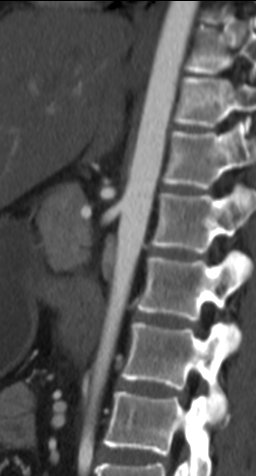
CT angiography of the abdomen, sagittal view.
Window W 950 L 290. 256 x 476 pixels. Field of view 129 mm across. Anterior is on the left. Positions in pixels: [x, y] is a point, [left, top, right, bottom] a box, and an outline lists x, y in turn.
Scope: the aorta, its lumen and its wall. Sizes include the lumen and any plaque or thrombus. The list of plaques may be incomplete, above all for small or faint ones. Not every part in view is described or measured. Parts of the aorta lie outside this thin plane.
Findings:
Aorta from the descending thoracic part to the abdominal part outline [172, 1, 196, 1, 196, 7, 175, 82, 143, 244, 133, 266, 103, 383, 96, 400, 91, 400, 92, 380, 114, 278, 120, 224, 120, 213, 115, 206, 127, 186, 153, 62]: unremarkable, greatest width here about 15 mm.
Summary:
Normal aorta here.